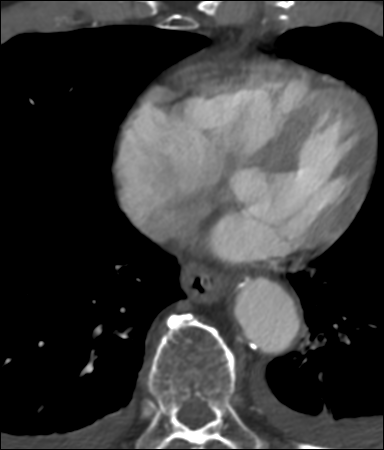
Axial CT angiography image of the chest.
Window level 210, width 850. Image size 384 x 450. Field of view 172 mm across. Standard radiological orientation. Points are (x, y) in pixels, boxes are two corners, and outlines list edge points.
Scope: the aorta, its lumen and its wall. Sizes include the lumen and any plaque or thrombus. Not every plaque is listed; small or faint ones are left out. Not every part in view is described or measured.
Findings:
Descending aorta outline (245, 276) (273, 279) (289, 290) (296, 299) (299, 306) (299, 327) (284, 350) (267, 353) (253, 348) (231, 326) (228, 318) (228, 300) (233, 288): no aneurysm, dissection or stenosis, about 30 mm wide, cut at a slant. Non-calcified plaque or thrombus: (233, 320), on the right side, near 30 HU. Wall calcification: (253, 346), along the posterior wall.
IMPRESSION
No aneurysm, dissection or stenosis here. Atherosclerosis, with calcified and non-calcified wall material.